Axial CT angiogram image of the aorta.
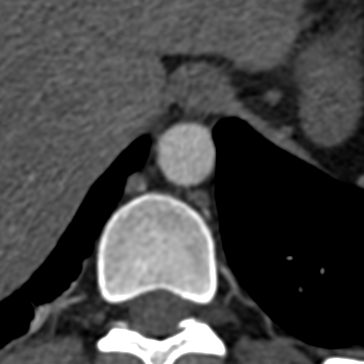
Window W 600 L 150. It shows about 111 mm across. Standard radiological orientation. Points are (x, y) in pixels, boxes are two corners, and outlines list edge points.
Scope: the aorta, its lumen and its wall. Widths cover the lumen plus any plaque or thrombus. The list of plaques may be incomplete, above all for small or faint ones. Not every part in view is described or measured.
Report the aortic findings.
Aorta outline (175, 124) (199, 124) (209, 132) (213, 165) (197, 183) (178, 185) (164, 174) (159, 164) (159, 138): unremarkable, 19 x 17 mm.